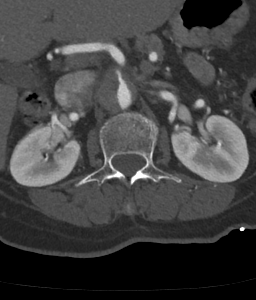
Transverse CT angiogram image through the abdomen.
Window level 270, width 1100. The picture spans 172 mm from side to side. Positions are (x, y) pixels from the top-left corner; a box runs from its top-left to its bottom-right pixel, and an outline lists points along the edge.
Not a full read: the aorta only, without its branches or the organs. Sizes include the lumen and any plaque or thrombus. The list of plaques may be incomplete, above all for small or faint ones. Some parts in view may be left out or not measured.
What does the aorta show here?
Abdominal aorta: (97, 70)-(135, 110)
- finding: dissected, with a true and a false lumen
- size: measuring 27 by 25 mm
- true lumen: (124, 96), along the left wall
- false lumen: outline (109, 72) (113, 72) (117, 76) (118, 85) (114, 96) (120, 107) (120, 109) (117, 110) (111, 110) (104, 107) (97, 95) (101, 80), along the right wall; outline (123, 72) (131, 79) (134, 85) (135, 94) (133, 98) (128, 83) (122, 77), along the left anterior wall